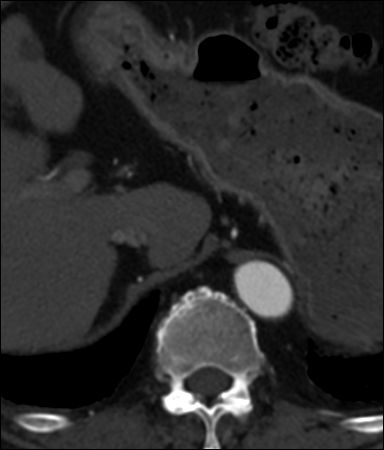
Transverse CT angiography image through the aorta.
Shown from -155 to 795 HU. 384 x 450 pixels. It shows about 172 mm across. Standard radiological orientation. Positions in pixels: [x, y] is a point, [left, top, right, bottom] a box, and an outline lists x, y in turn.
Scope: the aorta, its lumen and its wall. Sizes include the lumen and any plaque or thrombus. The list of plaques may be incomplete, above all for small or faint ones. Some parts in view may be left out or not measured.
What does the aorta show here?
[{"segment": "aorta", "location": "[237, 263, 290, 314]", "finding": "no aneurysm, dissection or stenosis", "size": "about 20 mm wide, cut at a slant"}]